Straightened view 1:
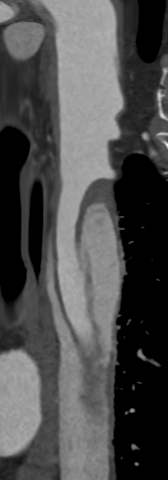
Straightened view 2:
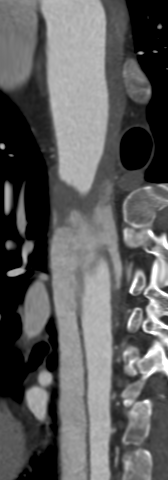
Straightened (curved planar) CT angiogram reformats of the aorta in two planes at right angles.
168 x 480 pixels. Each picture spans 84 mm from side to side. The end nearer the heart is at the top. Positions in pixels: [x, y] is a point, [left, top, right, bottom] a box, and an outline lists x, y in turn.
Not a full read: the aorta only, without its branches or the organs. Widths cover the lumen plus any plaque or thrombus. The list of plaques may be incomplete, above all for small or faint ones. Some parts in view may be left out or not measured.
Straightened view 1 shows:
Aorta from the arch to the descending thoracic part [46, 176, 121, 479]: dissected, with a true and a false lumen, up to about 37 mm wide on this picture. True lumen: outline [63, 177, 88, 186, 75, 217, 74, 243, 85, 251, 92, 328, 98, 333, 100, 344, 87, 340, 87, 334, 82, 330, 76, 334, 70, 317, 66, 315, 62, 275, 56, 266, 57, 208], near 410 HU. False lumen: [80, 436]; [83, 342]; [101, 255]. Non-calcified wall material: [56, 284]; outline [88, 188, 112, 194, 113, 208, 111, 209, 117, 223, 116, 225, 112, 223, 105, 204, 96, 202, 85, 209, 81, 232, 78, 234, 75, 227, 81, 203]; outline [92, 353, 96, 355, 94, 374, 114, 359, 111, 408, 103, 391, 104, 372, 99, 373, 101, 382, 93, 394, 102, 401, 101, 407, 92, 411, 81, 399, 89, 387, 81, 356].
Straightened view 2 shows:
Aorta from the arch to the descending thoracic part [50, 182, 121, 479]: dissected, with a true and a false lumen, up to about 35 mm wide on this picture. True lumen: [94, 306]. False lumen: [67, 257], near 320 HU. Non-calcified wall material: [64, 201]; [114, 299].
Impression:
Dissection of the aortic arch and descending aorta.